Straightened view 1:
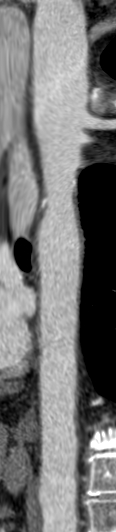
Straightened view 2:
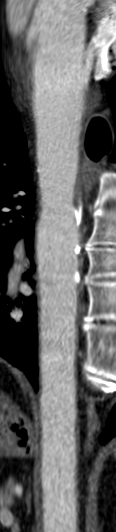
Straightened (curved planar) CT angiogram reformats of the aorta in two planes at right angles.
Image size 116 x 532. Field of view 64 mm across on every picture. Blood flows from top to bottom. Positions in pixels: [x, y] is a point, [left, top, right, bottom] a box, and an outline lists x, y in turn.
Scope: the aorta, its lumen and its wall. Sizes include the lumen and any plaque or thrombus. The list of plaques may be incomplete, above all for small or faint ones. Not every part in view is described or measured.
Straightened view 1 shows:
Aorta from the ascending part to the abdominal part [33, 0, 88, 531]: no aneurysm, dissection or stenosis, greatest width here about 29 mm.
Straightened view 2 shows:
Aorta from the ascending part to the abdominal part [27, 0, 90, 531]: single lumen, without aneurysm or stenosis, up to about 30 mm wide on this picture. Non-calcified plaque or thrombus: [41, 519]; [77, 491]. Calcified plaque: [77, 250]; [77, 277]; [78, 217].
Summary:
No aneurysm, dissection or stenosis here. Atherosclerosis, with calcified plaque and non-calcified plaque or thrombus.